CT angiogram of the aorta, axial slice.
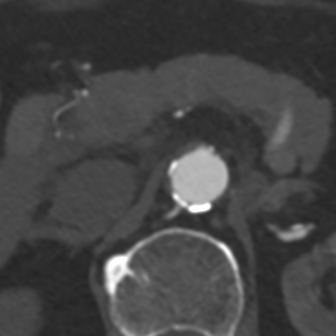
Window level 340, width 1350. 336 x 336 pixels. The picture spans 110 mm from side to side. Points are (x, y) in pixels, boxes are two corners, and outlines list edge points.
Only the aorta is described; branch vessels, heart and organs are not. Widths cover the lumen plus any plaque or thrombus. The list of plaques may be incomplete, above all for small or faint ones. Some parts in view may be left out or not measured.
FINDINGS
Aorta (167, 143)-(227, 206): no aneurysm, dissection or stenosis, 21 x 18 mm. Patent lumen: (197, 173), near 620 HU. Calcified plaque: (195, 206), on the right posterior side.
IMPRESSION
No aneurysm, dissection or stenosis here. Calcified plaque.